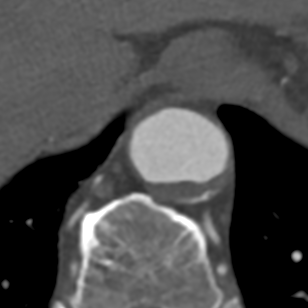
CT angiography of the aorta, axial slice.
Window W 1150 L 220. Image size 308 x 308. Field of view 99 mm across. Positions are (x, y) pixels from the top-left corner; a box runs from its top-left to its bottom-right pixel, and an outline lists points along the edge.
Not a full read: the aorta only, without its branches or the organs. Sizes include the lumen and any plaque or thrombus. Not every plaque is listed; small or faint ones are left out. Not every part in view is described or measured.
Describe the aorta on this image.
Aorta (132, 108)-(228, 203): mildly dilated, measuring 33 by 28 mm. Contrast-filled lumen: near 440 HU. Non-calcified plaque or thrombus: outline (215, 175) (220, 176) (220, 181) (199, 194) (163, 194) (152, 187) (153, 183) (175, 181) (203, 183), on the posterior side.